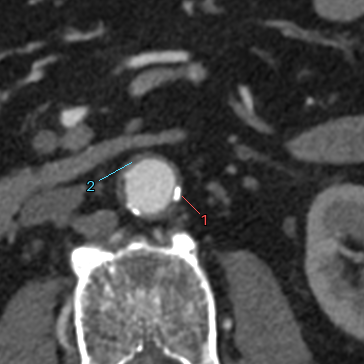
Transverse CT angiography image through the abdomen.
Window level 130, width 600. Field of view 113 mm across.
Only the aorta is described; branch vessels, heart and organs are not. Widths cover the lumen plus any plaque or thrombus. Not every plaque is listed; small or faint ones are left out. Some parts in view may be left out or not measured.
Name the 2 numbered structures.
1. Calcified plaque in the abdominal aorta.
2. Non-calcified wall material in the abdominal aorta.
No aneurysm, dissection or stenosis here. Atherosclerosis, with calcified plaque and non-calcified plaque or thrombus.